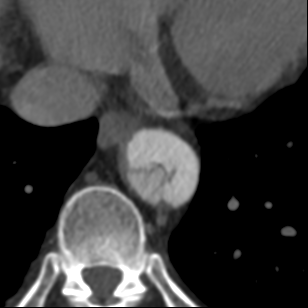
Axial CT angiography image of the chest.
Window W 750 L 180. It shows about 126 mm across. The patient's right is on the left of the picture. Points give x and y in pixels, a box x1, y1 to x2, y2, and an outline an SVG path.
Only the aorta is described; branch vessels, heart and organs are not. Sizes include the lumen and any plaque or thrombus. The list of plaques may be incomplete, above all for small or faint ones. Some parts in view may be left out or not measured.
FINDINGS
Descending thoracic aorta outline M142 129L170 132L185 142L194 153L197 159V185L192 195L182 204L159 207L144 199L124 179L121 157L132 136Z: dissection, with two lumens, 35 x 29 mm. True lumen: outline M130 164H134L138 172L148 170L149 173H165L160 184L165 183L166 190L155 204L144 199L132 187L127 177Z, on the right posterior side. False lumen: outline M142 129L170 132L194 153L197 180L182 204L175 206L163 199L172 175L154 171V167H162L161 163L137 164L129 159L132 152L127 143Z, along the left anterior wall, about 320 HU. Non-calcified wall material: (x=124, y=167), on the right side; (x=162, y=204), on the posterior side.
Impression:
Dissection of the descending thoracic aorta.